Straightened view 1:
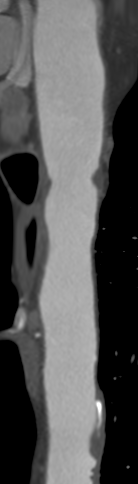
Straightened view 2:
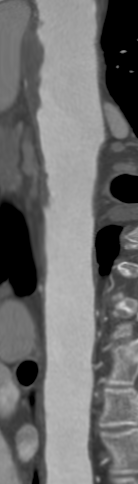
Straightened (curved planar) CT angiogram reformats of the aorta in two planes at right angles.
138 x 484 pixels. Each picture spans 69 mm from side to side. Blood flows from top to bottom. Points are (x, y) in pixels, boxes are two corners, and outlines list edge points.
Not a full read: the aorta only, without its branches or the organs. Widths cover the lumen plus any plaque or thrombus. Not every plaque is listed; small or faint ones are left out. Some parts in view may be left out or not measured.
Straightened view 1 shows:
[{"segment": "aorta from the ascending part to the descending thoracic part", "location": "(33, 0)-(104, 483)", "finding": "not aneurysmal, dissected or narrowed", "size": "greatest width here about 32 mm", "wall calcification": "(99, 406)"}]
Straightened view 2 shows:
[{"segment": "aorta from the ascending part to the descending thoracic part", "location": "(36, 0)-(103, 483)", "finding": "single lumen, without aneurysm or stenosis", "size": "greatest width here about 31 mm"}]
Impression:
No aneurysm, dissection or stenosis here. Atherosclerosis, with aortic wall calcification.